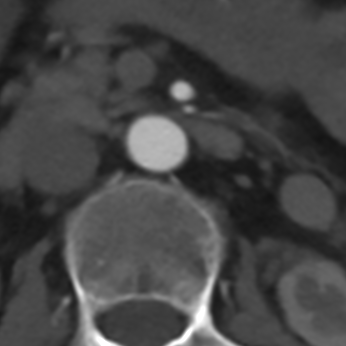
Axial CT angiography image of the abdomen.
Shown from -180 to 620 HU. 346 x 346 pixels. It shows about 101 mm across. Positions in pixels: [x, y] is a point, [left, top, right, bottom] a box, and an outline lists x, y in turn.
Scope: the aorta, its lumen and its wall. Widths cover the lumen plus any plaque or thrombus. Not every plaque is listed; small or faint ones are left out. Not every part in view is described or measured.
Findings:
Abdominal aorta [129, 118, 184, 168]: not aneurysmal, dissected or narrowed, diameter about 16 mm. Contrast-filled lumen: near 390 HU.
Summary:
No aneurysm, dissection or stenosis here.